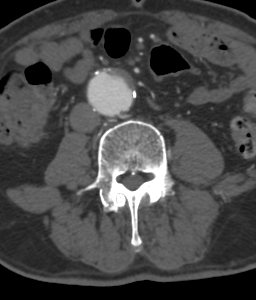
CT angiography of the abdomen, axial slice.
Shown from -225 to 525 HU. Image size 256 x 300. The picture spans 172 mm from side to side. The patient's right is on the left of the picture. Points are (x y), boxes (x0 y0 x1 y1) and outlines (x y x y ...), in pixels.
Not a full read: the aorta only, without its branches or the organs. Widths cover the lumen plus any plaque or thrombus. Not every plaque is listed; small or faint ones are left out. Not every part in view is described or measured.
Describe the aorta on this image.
Abdominal aorta: (88 68 135 115)
- finding: aneurysm
- size: diameter about 32 mm
- contrast-filled lumen: outline (100 72 122 78 127 87 131 90 130 105 126 110 121 110 119 114 103 114 95 110 89 102 89 83), about 310 HU
- non-calcified wall material: outline (111 68 117 68 124 71 131 78 134 89 129 88 122 77 111 75 109 73), along the left anterior wall
- wall calcification: (97 73), along the right anterior wall; (134 94), along the left wall